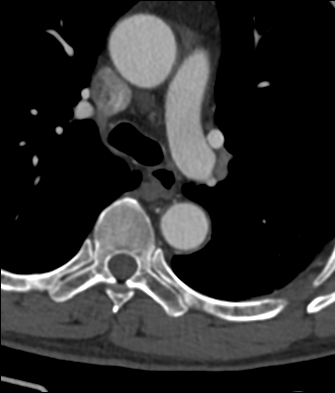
CT angiography of the chest, axial slice.
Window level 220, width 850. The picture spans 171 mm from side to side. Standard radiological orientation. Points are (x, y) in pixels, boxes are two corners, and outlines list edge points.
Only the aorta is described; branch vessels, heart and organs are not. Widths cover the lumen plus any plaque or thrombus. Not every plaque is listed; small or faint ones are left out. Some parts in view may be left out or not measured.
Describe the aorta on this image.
Ascending aorta: (110, 14)-(175, 87)
- finding: borderline in width, below aneurysm size; no dissection or stenosis
- size: measuring 38 by 33 mm
Descending aorta: (161, 203)-(207, 249)
- finding: single lumen, without aneurysm or stenosis
- size: about 24 mm across
- lumen: about 350 HU